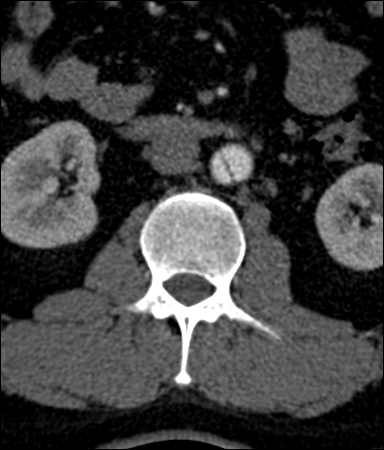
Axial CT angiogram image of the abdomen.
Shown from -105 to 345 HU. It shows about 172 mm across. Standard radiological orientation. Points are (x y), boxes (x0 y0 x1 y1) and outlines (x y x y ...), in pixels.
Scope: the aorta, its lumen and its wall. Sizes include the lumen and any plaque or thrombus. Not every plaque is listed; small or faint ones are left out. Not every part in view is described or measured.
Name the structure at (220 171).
False lumen of the abdominal aorta.
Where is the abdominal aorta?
(213 147 249 182).
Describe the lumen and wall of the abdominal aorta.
True lumen: outline (227 147 242 149 249 157 248 173 240 179 234 177 230 164 222 155 222 150), on the left anterior side. False lumen: (220 171), along the right posterior wall, near 220 HU.
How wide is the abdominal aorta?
Diameter about 17 mm.
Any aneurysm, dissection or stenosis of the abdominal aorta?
Dissection.